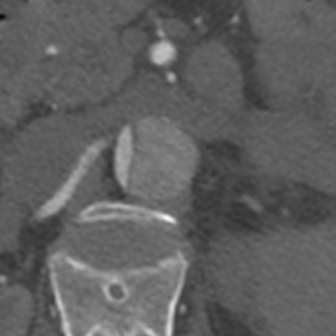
Axial CT angiography image of the abdomen.
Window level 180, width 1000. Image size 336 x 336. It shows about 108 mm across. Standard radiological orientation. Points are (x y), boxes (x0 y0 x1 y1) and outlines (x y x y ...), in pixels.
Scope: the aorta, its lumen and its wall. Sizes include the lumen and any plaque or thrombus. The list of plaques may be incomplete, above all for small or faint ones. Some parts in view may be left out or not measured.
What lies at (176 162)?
False lumen of the abdominal aorta.
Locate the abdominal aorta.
Outline (142 118 164 118 193 146 190 176 173 195 142 197 125 188 116 177 114 150 118 134).
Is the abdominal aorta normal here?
Dissection.
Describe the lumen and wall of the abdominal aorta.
True lumen: (123 157), on the right side. False lumen: (176 162), on the left side, near 160 HU.
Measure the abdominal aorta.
Diameter about 26 mm.